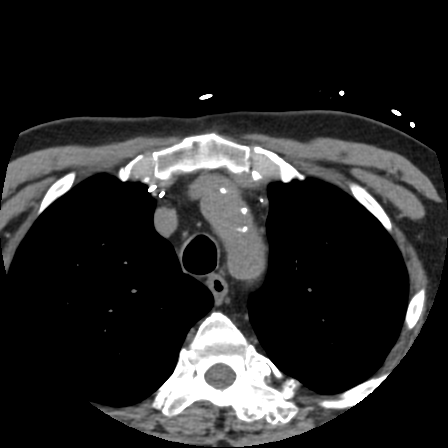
Axial CT image of the upper chest.
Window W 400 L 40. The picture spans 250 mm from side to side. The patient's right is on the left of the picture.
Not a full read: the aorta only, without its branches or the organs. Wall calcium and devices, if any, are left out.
In view: aortic arch.
Non-contrast CT. The aortic blood measures about 50 HU.